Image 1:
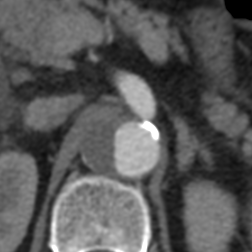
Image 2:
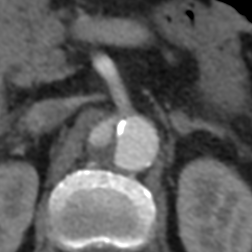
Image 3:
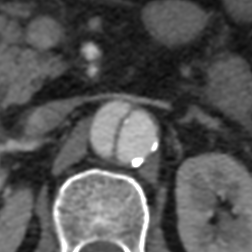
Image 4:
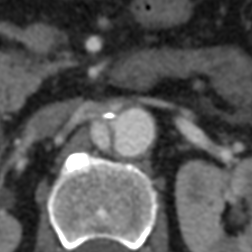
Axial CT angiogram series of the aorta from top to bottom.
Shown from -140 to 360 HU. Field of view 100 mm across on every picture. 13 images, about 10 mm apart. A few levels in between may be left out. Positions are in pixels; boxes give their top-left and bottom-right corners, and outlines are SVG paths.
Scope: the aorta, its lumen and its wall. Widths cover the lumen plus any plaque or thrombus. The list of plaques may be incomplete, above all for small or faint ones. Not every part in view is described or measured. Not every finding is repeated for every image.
Image 1. Abdominal aorta x1=83 y1=112 x2=158 y2=180: dissection, 32 x 27 mm. True lumen: (x=134, y=152), on the left posterior side. Non-calcified plaque or thrombus: (x=98, y=144), on the right side. Calcified plaque: (x=149, y=126), on the left anterior side.
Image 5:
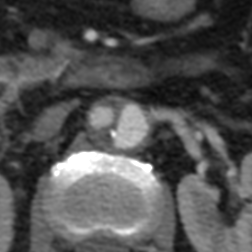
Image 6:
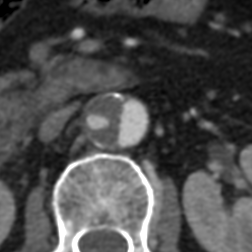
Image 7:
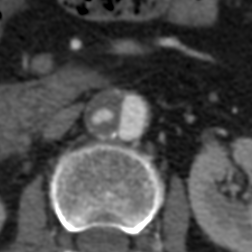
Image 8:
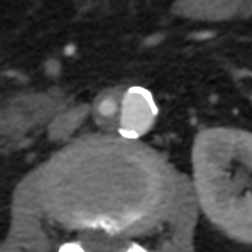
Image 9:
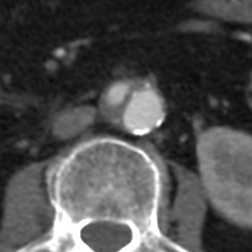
Image 7. Abdominal aorta x1=86 y1=91 x2=144 y2=139: dissection, with two lumens, 25 x 19 mm. True lumen: (x=132, y=119), along the left wall. False lumen: (x=103, y=115), on the right side, near 190 HU. Non-calcified plaque or thrombus: (x=111, y=100), on the anterior side.
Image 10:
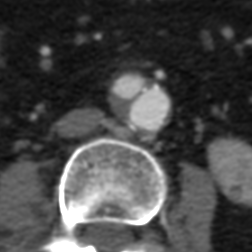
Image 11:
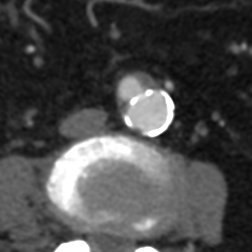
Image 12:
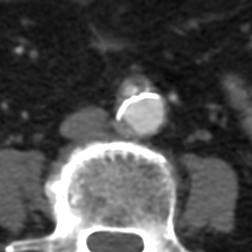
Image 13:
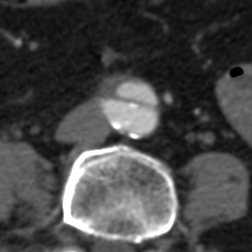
Image 13. Abdominal aorta x1=98 y1=76 x2=156 y2=138: dissected, with a true and a false lumen, about 21 mm wide, cut at a slant. True lumen: (x=140, y=118), on the posterior side. False lumen: (x=139, y=92), on the left anterior side, near 210 HU. Non-calcified plaque or thrombus: (x=109, y=89), along the right anterior wall. Calcified plaque: (x=116, y=126), along the right posterior wall; (x=134, y=136), along the posterior wall.
IMPRESSION
Dissection of the abdominal aorta, seen from images 1 to 13, widest on image 1 (short axis about 27 mm). Calcified plaque.